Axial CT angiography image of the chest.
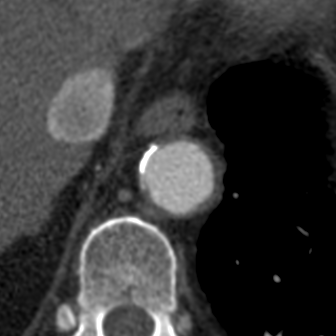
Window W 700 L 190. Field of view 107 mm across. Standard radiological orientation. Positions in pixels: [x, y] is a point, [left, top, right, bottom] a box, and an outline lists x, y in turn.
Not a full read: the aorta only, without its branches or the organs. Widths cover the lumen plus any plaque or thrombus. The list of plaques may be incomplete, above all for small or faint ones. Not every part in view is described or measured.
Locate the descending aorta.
[138, 139, 221, 220].
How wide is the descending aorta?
About 27 mm across.
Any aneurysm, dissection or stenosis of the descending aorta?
Not aneurysmal, dissected or narrowed.
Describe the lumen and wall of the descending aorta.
Patent lumen: [179, 177]. Non-calcified wall material: [205, 204], on the left posterior side, about 60 HU. Calcified plaque: [143, 163], on the right anterior side.